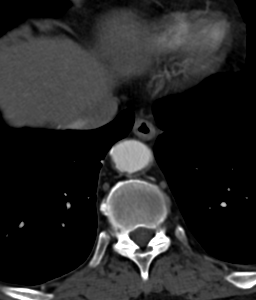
CT angiogram of the chest, axial slice.
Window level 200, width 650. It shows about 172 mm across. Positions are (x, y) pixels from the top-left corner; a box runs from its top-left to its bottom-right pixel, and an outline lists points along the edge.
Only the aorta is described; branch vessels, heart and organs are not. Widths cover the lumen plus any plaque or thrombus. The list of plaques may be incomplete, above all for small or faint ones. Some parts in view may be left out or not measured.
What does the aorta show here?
Descending aorta: outline (125, 137) (140, 139) (147, 146) (150, 153) (150, 159) (147, 166) (140, 173) (135, 175) (120, 173) (113, 166) (111, 161) (112, 147) (120, 139)
- finding: not aneurysmal, dissected or narrowed
- size: diameter about 26 mm
- patent lumen: outline (129, 140) (138, 141) (143, 144) (150, 153) (150, 159) (147, 163) (140, 169) (130, 173) (127, 170) (122, 171) (116, 167) (116, 163) (112, 156) (116, 145)
- non-calcified wall material: (126, 173), along the posterior wall, about 40 HU
- calcified plaque: (112, 151), along the right wall